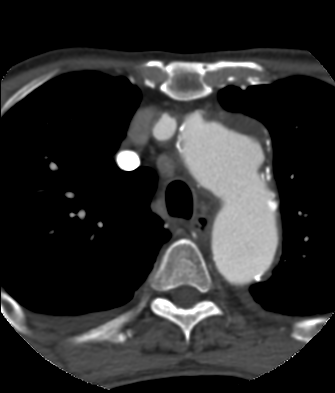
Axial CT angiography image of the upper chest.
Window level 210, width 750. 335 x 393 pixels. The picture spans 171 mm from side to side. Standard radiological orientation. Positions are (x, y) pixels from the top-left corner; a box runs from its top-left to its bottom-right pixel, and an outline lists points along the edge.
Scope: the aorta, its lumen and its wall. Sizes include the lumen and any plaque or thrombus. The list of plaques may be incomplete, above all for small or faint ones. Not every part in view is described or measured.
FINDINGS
Aortic arch outline (194, 113) (240, 115) (262, 127) (268, 135) (268, 185) (274, 193) (277, 244) (260, 279) (244, 283) (228, 281) (212, 259) (212, 231) (223, 202) (194, 180) (183, 165) (174, 143) (164, 137) (168, 118) (181, 122): aneurysm, seen along its length, about 42 mm in width. Non-calcified plaque or thrombus: (240, 125). Wall calcification: (182, 128); (257, 277); (271, 204).
Impression:
Aneurysm of the aortic arch. Calcified and non-calcified wall material.